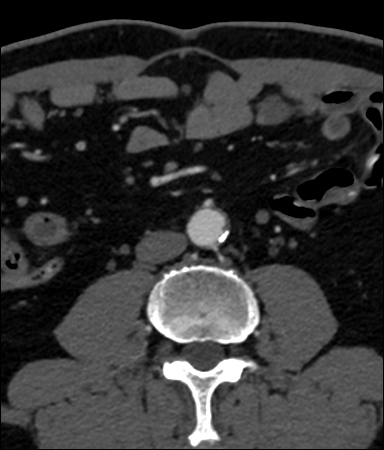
CT angiography of the abdomen, axial slice.
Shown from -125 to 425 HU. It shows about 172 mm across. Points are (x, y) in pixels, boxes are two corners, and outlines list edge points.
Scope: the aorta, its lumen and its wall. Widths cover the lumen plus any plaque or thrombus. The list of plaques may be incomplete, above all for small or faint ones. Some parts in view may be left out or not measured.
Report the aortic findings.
Abdominal aorta outline (211, 206) (220, 206) (231, 220) (227, 237) (216, 248) (207, 248) (196, 243) (188, 232) (192, 218) (200, 210): no aneurysm, dissection or stenosis, measuring 20 by 18 mm. Contrast-filled lumen: outline (204, 209) (213, 210) (224, 218) (221, 233) (214, 245) (200, 245) (189, 236) (189, 222), near 240 HU. Non-calcified wall material: outline (213, 206) (220, 206) (230, 216) (230, 228) (224, 228) (225, 218) (214, 210), along the left anterior wall, near 30 HU. Calcified plaque: (222, 238), on the left posterior side.